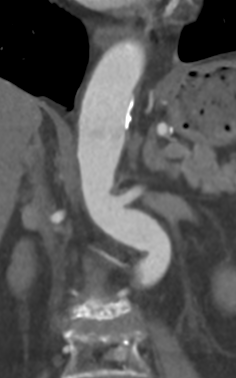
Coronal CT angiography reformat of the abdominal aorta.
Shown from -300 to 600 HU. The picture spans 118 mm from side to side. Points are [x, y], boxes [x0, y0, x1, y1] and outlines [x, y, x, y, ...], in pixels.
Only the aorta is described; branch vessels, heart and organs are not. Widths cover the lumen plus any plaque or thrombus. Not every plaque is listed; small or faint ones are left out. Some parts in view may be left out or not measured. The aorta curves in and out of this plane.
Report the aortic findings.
Aorta from the diaphragm to the abdominal part: outline [123, 41, 141, 51, 140, 88, 117, 156, 112, 187, 116, 190, 108, 194, 121, 195, 124, 209, 152, 219, 167, 238, 168, 260, 151, 282, 142, 282, 140, 271, 149, 253, 106, 232, 81, 200, 85, 196, 78, 151, 83, 100, 109, 49]
- finding: single lumen, without aneurysm or stenosis
- size: greatest width here about 24 mm
- calcified plaque: [128, 118]